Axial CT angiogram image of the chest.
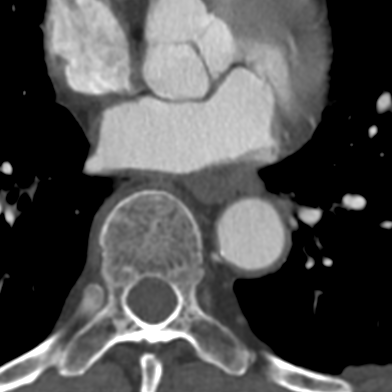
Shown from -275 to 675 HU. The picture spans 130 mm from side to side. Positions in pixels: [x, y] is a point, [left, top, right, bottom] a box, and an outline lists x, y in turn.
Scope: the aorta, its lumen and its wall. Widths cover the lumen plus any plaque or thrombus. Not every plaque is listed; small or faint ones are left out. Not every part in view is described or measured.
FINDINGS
Descending thoracic aorta [217, 198, 290, 271]: no aneurysm, dissection or stenosis, about 25 mm across. Contrast-filled lumen: outline [245, 200, 258, 200, 270, 206, 282, 228, 278, 255, 260, 267, 237, 265, 221, 250, 219, 225, 228, 210], about 400 HU. Non-calcified plaque or thrombus: outline [276, 207, 286, 214, 290, 224, 290, 245, 283, 258, 279, 257, 283, 228], on the left side.
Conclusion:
No aneurysm, dissection or stenosis here. Atherosclerosis, with non-calcified plaque or thrombus.